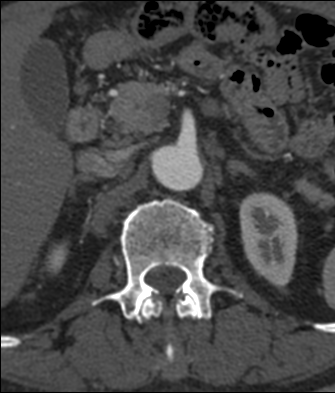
Transverse CT angiogram image through the aorta.
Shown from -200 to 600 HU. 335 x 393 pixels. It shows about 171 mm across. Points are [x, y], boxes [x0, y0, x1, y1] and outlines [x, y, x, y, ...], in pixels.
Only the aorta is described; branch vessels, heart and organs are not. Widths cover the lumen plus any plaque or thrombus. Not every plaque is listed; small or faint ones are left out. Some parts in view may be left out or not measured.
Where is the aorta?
Outline [177, 141, 193, 144, 197, 148, 197, 155, 202, 165, 201, 178, 189, 189, 169, 188, 153, 173, 152, 153, 156, 149, 173, 145].
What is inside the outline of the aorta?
Lumen: near 330 HU.
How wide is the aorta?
Diameter about 26 mm.
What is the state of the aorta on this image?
Wider than usual; no dissection or stenosis.